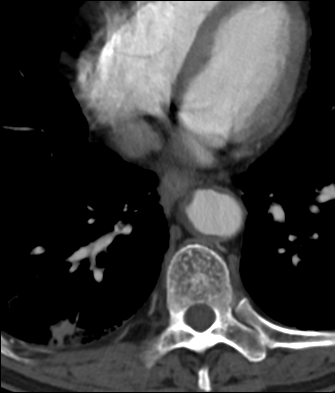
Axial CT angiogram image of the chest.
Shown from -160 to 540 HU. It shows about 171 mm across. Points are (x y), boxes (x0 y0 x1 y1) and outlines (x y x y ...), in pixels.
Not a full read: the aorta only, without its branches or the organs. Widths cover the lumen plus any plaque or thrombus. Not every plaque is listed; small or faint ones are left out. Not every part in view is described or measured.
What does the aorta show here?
Descending thoracic aorta (183 185 244 244): mildly dilated, 32 x 31 mm. Lumen: (214 213), near 290 HU. Non-calcified plaque or thrombus: outline (184 214 193 226 204 234 216 234 224 237 235 233 237 229 240 231 225 243 208 244 197 239 187 229 183 220), on the posterior side; outline (206 185 228 187 240 198 244 208 241 209 228 194 205 189), along the left anterior wall.